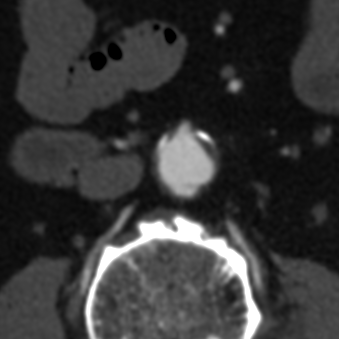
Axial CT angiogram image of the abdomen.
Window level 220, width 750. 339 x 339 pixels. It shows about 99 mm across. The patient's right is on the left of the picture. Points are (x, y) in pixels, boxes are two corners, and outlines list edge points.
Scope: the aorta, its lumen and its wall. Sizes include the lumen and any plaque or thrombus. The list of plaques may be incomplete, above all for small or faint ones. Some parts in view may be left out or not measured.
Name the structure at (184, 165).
Lumen of the abdominal aorta.
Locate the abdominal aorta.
(156, 129)-(214, 197).
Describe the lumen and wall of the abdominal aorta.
Lumen: near 370 HU. Wall calcification: (204, 136), on the left anterior side.
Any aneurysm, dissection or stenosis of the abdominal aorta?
Single lumen, without aneurysm or stenosis.
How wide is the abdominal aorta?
21 x 17 mm.